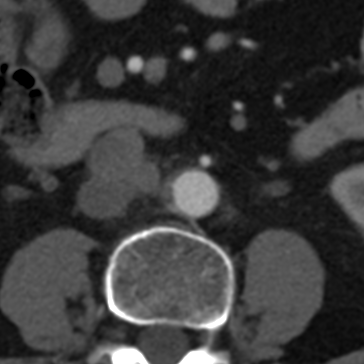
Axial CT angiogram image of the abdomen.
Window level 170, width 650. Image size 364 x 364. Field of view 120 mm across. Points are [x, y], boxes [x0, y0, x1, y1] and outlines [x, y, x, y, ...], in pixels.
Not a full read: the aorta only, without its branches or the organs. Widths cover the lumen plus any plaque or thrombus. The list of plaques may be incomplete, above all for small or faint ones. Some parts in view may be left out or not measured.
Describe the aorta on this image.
[{"segment": "abdominal aorta", "location": "outline [178, 171, 202, 171, 211, 178, 217, 188, 217, 201, 209, 211, 203, 215, 188, 215, 167, 200, 165, 184]", "finding": "no aneurysm, dissection or stenosis", "size": "18 x 15 mm", "lumen": "near 260 HU"}]